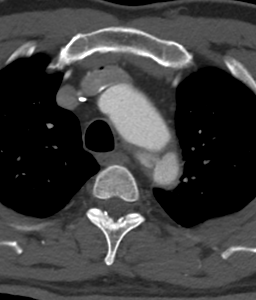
CT angiogram of the upper chest, axial slice.
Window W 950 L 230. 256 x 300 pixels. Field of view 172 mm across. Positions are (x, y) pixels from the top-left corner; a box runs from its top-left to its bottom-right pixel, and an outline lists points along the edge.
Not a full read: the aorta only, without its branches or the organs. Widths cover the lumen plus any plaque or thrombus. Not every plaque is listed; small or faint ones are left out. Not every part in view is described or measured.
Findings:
Aortic arch outline (118, 84) (127, 85) (140, 93) (162, 118) (170, 135) (171, 142) (177, 147) (175, 159) (178, 170) (176, 177) (171, 183) (160, 184) (141, 169) (140, 161) (137, 157) (137, 146) (125, 140) (118, 132) (110, 117) (101, 110) (99, 106) (100, 96) (107, 89): partly dissected, cut lengthwise, about 29 mm wide. Patent lumen: outline (118, 84) (127, 85) (139, 93) (125, 127) (127, 128) (139, 121) (137, 126) (139, 128) (152, 119) (154, 121) (130, 142) (122, 137) (109, 115) (103, 112) (99, 106) (100, 96) (107, 89); outline (159, 119) (163, 120) (170, 135) (169, 140) (160, 150) (148, 150) (131, 142); outline (169, 152) (175, 155) (178, 165) (177, 174) (171, 183) (160, 184) (153, 177) (156, 164) (152, 161) (152, 167) (147, 167) (144, 163) (151, 162) (154, 158) (158, 157) (160, 160). Non-calcified plaque or thrombus: outline (140, 164) (143, 164) (147, 168) (153, 168) (153, 164) (155, 164) (152, 176) (148, 176) (141, 169); outline (170, 144) (174, 144) (177, 147) (177, 152) (175, 154) (171, 151) (166, 152) (166, 148).
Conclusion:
Dissection in part of the aortic arch.